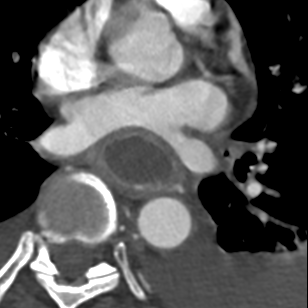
Transverse CT angiography image through the chest.
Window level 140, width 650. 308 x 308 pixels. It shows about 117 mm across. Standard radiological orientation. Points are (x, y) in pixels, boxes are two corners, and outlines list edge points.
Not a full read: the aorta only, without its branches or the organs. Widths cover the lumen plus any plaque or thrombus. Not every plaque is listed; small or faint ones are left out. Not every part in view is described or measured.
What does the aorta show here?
Proximal ascending aorta (111, 23)-(182, 80): no aneurysm, dissection or stenosis, short axis about 21 mm (oblique cut).
Descending thoracic aorta (139, 199)-(189, 245): single lumen, without aneurysm or stenosis, diameter about 19 mm. Lumen: about 290 HU.